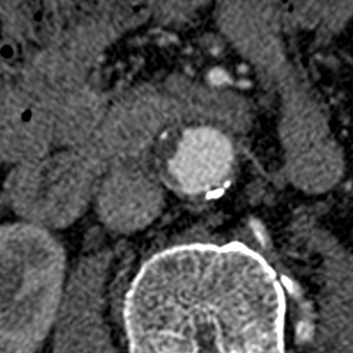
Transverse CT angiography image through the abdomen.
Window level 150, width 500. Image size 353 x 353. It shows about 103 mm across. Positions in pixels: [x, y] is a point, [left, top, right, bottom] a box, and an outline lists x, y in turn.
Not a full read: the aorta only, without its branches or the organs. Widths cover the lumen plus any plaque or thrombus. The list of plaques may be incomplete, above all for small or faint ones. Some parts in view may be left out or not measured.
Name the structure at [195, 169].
Contrast-filled lumen of the abdominal aorta.
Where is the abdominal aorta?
[162, 121, 237, 198].
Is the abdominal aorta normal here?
Thickened wall, lumen only mildly narrowed.
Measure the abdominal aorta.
About 23 mm across.
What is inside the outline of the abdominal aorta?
Contrast-filled lumen: [195, 169], 60% of the cross-section. Non-calcified plaque or thrombus: [171, 146], along the right anterior wall; [173, 179], on the right posterior side. Calcified plaque: [217, 193], along the left posterior wall.